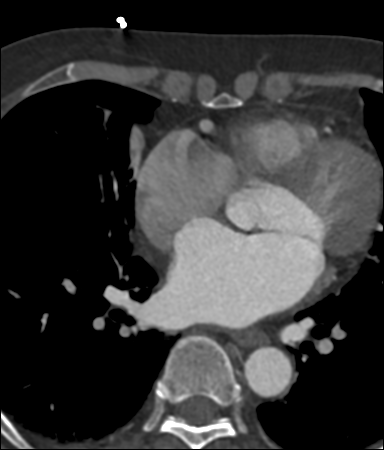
CT angiography of the chest, axial slice.
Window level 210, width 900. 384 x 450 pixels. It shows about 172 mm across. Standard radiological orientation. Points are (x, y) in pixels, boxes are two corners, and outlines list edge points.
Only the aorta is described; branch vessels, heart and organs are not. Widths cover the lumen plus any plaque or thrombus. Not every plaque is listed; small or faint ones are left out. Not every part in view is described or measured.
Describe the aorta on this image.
Descending thoracic aorta (245, 348)-(290, 395): not aneurysmal, dissected or narrowed, diameter about 21 mm.